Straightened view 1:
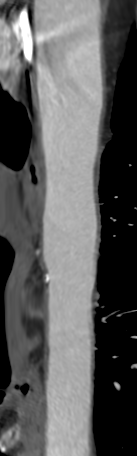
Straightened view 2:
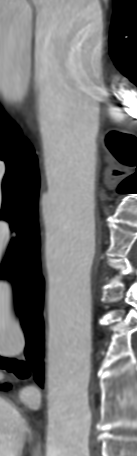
CT angiography: the aorta straightened along its center line, two perpendicular views.
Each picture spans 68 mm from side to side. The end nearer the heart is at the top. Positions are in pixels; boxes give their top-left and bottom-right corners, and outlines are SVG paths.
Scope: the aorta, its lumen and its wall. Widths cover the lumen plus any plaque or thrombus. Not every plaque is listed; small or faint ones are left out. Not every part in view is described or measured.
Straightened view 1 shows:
Aorta from the ascending part to the descending thoracic part outline M36 0L99 2L102 97L91 168L97 294L88 385L92 455H43L41 446L47 443L48 420L43 272L47 267L43 254L47 169L36 83Z: single lumen, without aneurysm or stenosis, up to about 32 mm wide on this picture. Non-calcified plaque or thrombus: (x=46, y=299); (x=94, y=296). Wall calcification: (x=48, y=278).
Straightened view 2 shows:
Aorta from the ascending part to the descending thoracic part outline M32 0H98L102 16L99 61L104 88L94 141L95 245L89 273L94 302L87 403L93 455H46V444L41 443L46 440L49 421L42 205L48 182L35 82L37 13Z: no aneurysm, dissection or stenosis, greatest width here about 34 mm. Non-calcified plaque or thrombus: (x=91, y=440); (x=92, y=284).
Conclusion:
No aneurysm, dissection or stenosis here. Atherosclerosis, with calcified and non-calcified wall material.